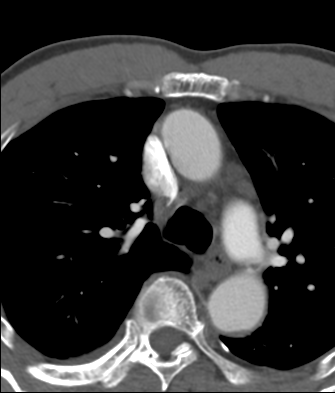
Transverse CT angiogram image through the chest.
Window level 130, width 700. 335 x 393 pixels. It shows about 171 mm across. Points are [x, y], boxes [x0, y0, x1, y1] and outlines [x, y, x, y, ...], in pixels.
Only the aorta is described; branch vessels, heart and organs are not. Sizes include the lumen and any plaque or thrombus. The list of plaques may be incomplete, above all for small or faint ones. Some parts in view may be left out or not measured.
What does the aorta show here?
Ascending aorta outline [177, 110, 190, 110, 200, 115, 214, 130, 218, 140, 219, 165, 209, 177, 202, 180, 185, 176, 174, 165, 172, 154, 164, 146, 162, 125, 165, 119]: single lumen, without aneurysm or stenosis, short axis about 26 mm (oblique cut).
Descending aorta outline [241, 274, 251, 274, 261, 283, 264, 293, 264, 308, 261, 316, 249, 329, 220, 329, 212, 321, 208, 302, 212, 292, 220, 284]: not aneurysmal, dissected or narrowed, diameter about 29 mm. Contrast-filled lumen: near 270 HU.